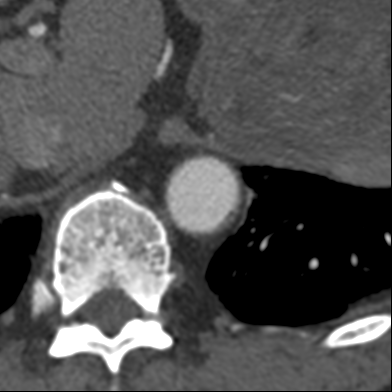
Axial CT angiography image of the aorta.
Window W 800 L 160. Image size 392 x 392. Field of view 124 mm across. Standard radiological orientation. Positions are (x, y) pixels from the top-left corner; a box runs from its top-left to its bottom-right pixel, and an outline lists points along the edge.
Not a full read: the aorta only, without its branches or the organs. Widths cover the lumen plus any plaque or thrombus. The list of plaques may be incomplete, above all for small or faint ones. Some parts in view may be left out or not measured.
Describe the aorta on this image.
Aorta (172, 160)-(237, 233): single lumen, without aneurysm or stenosis, about 22 mm across. Lumen: about 300 HU. Non-calcified plaque or thrombus: (231, 213), on the left posterior side.